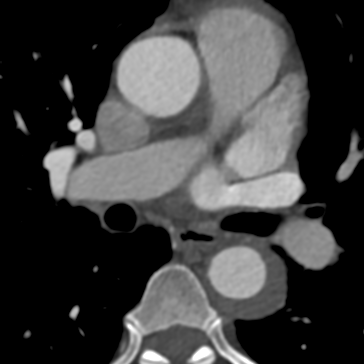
Axial CT angiogram image of the chest.
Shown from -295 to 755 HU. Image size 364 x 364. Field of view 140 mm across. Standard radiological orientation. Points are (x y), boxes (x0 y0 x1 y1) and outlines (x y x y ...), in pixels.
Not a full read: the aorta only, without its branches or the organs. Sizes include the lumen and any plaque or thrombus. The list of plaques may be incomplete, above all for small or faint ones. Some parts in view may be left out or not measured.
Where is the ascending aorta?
Outline (148 37 177 37 185 40 199 61 196 93 176 114 141 114 125 100 118 87 120 58 133 43).
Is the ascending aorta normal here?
Not aneurysmal, dissected or narrowed.
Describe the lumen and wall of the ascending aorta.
Lumen: about 450 HU.
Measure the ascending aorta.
Diameter about 32 mm.
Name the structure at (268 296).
Wall thickening in the descending aorta.
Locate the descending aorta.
Outline (235 244 263 247 283 267 283 295 267 313 258 316 230 313 211 294 211 260 223 249).
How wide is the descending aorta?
About 29 mm across.
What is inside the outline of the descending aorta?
Lumen: outline (237 246 251 247 257 251 265 267 264 284 260 290 242 299 220 294 209 278 211 260 223 249), on the right anterior side, 55% of the cross-section. Wall thickening: (268 296), on the left posterior side, about 50 HU.
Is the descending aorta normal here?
Non-enhancing wall thickening beside the lumen.